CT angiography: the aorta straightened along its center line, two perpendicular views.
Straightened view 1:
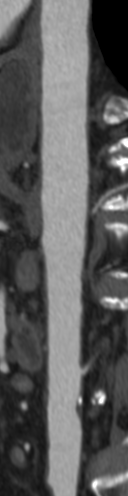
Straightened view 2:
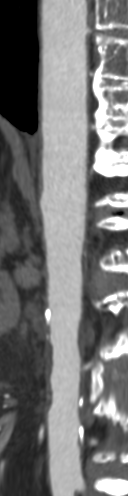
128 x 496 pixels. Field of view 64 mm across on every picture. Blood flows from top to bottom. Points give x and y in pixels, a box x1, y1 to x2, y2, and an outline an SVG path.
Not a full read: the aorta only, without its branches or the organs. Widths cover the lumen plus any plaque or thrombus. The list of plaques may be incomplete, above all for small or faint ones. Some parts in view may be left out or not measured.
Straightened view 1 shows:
Aorta from the descending thoracic part to the abdominal part outline M42 0H88L85 26L88 183L79 278L82 328L79 385L82 400L77 416L80 447L75 495H55L48 483L50 440L45 400L49 386V298L41 203Z: single lumen, without aneurysm or stenosis, up to about 23 mm wide on this picture. Non-calcified wall material: (x=78, y=409), about 50 HU. Calcified plaque: (x=80, y=400).
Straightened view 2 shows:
Aorta from the descending thoracic part to the abdominal part outline M43 0H85L88 31L85 111L89 126L78 321L83 331L79 367L84 369L78 421L84 432L77 444L83 486L73 495H53L49 415L45 411L49 394L45 329L50 326L45 314L49 280L40 204Z: single lumen, without aneurysm or stenosis, up to about 23 mm wide on this picture. Non-calcified wall material: (x=49, y=353); (x=80, y=340). Calcified plaque: (x=47, y=313); (x=81, y=401); (x=81, y=431).
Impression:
No aneurysm, dissection or stenosis here. Atherosclerosis, with calcified plaque and non-calcified plaque or thrombus.